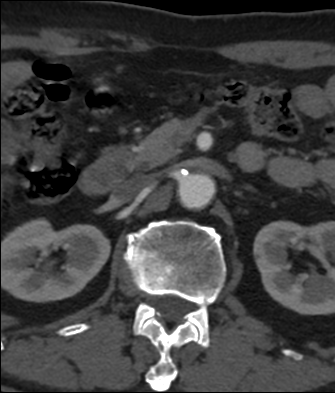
CT angiography of the abdomen, axial slice.
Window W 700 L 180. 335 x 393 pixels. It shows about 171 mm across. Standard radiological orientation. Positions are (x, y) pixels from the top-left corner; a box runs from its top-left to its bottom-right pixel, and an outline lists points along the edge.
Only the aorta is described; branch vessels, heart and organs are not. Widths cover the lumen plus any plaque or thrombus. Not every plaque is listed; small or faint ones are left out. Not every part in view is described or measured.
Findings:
Abdominal aorta outline (182, 172) (200, 174) (213, 181) (214, 193) (202, 207) (187, 207) (181, 201) (178, 185) (179, 175): not aneurysmal, dissected or narrowed, 20 x 18 mm. Patent lumen: near 280 HU. Wall calcification: (184, 172), on the right anterior side.
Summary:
No aneurysm, dissection or stenosis here. Atherosclerosis, with calcified plaque.